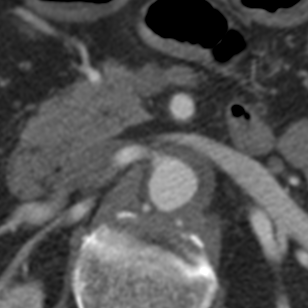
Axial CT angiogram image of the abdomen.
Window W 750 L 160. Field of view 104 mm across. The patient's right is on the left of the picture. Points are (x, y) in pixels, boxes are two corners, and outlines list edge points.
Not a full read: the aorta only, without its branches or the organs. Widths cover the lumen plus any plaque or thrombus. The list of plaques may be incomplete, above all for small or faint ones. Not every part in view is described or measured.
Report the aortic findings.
Abdominal aorta (147, 147)-(215, 213): non-enhancing wall thickening beside the lumen, about 23 mm across. Lumen: outline (157, 157) (169, 157) (183, 163) (195, 179) (195, 189) (189, 199) (173, 209) (161, 209) (151, 197) (149, 182) (157, 167), on the right side, taking 50% of the vessel's area. Wall thickening: outline (165, 147) (189, 147) (211, 161) (215, 171) (215, 193) (203, 211) (176, 212) (176, 208) (194, 193) (196, 179) (183, 162) (158, 156), along the left wall.